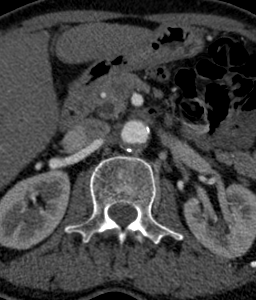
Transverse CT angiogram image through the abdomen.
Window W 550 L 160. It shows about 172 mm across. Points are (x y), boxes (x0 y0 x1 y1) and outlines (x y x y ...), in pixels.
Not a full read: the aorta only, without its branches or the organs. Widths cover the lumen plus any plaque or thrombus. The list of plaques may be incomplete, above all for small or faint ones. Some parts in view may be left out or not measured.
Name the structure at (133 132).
Lumen of the abdominal aorta.
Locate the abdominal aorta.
(121 120 151 150).
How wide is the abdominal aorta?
About 21 mm across.
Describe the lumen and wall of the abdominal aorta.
Lumen: (133 132), near 260 HU. Non-calcified plaque or thrombus: (135 146), along the posterior wall. Wall calcification: (129 150), on the right posterior side; (147 129), along the left anterior wall.
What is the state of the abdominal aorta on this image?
Single lumen, without aneurysm or stenosis.